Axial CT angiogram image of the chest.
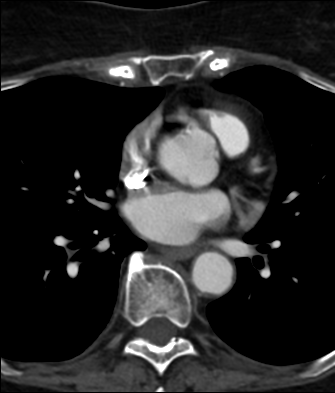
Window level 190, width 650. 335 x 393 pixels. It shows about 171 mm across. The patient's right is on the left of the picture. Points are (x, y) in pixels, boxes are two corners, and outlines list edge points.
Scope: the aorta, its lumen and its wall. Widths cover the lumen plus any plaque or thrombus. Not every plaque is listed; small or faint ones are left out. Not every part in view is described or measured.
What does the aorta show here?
Descending aorta (190, 250)-(235, 295): no aneurysm, dissection or stenosis, about 24 mm across. Patent lumen: outline (203, 253) (220, 254) (231, 265) (231, 282) (217, 294) (198, 289) (193, 281) (195, 262).